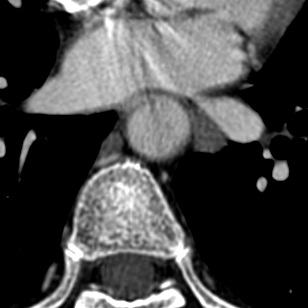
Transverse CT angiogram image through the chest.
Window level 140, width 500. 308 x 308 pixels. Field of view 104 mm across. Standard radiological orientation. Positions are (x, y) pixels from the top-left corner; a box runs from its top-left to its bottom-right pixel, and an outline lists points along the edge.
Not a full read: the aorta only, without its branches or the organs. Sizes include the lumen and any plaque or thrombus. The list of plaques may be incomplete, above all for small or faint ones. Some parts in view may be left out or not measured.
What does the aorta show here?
Descending aorta (128, 97)-(189, 155): no aneurysm, dissection or stenosis, measuring 21 by 20 mm. Patent lumen: near 190 HU.